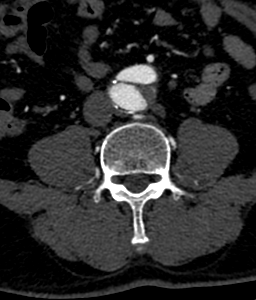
Axial CT angiogram image of the abdomen.
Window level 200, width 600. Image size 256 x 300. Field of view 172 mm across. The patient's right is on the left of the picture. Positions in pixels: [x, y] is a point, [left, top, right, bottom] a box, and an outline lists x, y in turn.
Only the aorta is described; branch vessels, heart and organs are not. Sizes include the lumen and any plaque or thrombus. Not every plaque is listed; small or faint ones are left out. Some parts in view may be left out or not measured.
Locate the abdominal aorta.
[108, 64, 157, 118].
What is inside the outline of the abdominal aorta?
True lumen: [141, 74], on the anterior side, near 390 HU. False lumen: outline [113, 83, 125, 83, 128, 86, 132, 86, 141, 96, 145, 104, 145, 108, 137, 112, 143, 116, 141, 118, 132, 117, 137, 113, 134, 110, 126, 110, 117, 104, 112, 104, 108, 89], along the right posterior wall, near 390 HU. Non-calcified plaque or thrombus: [151, 99], on the left side.
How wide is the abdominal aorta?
About 31 mm wide, cut at a slant.
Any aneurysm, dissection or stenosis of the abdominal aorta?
Dissection, with two lumens.